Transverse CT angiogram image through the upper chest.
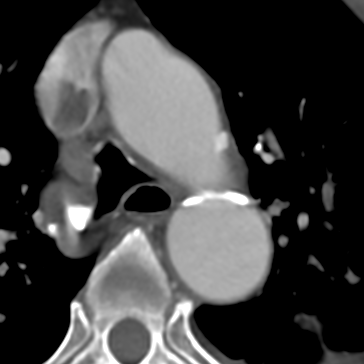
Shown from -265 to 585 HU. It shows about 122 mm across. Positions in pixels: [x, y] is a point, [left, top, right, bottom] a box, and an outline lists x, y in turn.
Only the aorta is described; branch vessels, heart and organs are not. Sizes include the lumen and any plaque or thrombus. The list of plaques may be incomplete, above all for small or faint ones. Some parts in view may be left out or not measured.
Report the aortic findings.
[{"segment": "aortic arch", "location": "outline [145, 34, 153, 34, 191, 62, 208, 83, 228, 135, 228, 149, 222, 154, 224, 173, 216, 187, 221, 192, 237, 190, 262, 215, 268, 229, 266, 275, 242, 299, 205, 299, 177, 275, 167, 251, 169, 218, 199, 191, 137, 153, 111, 123, 101, 58, 113, 42]", "finding": "not aneurysmal, dissected or narrowed", "size": "cut lengthwise, about 34 mm wide", "contrast-filled lumen": "about 310 HU", "calcified plaque": "[221, 146]; [241, 199]"}]